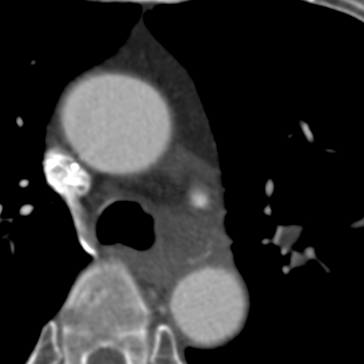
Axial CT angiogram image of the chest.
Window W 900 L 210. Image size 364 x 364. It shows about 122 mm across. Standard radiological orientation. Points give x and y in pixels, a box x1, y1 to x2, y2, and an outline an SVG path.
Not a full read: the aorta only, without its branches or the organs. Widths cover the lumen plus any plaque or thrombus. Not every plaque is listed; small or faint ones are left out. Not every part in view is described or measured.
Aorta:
Ascending aorta outline M101 75H122L146 83L158 93L166 107L168 138L162 152L144 168L132 172L99 170L79 156L65 134L63 107L67 97L79 83Z: no aneurysm, dissection or stenosis, diameter about 34 mm.
Descending thoracic aorta outline M200 269H224L234 277L242 295V314L236 328L214 342H197L185 334L171 312L175 288Z: no aneurysm, dissection or stenosis, diameter about 24 mm.
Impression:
No aneurysm, dissection or stenosis here.